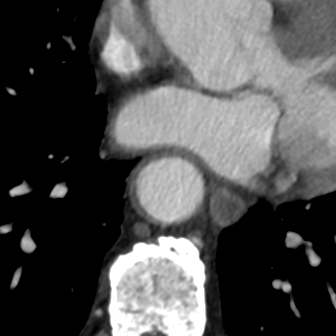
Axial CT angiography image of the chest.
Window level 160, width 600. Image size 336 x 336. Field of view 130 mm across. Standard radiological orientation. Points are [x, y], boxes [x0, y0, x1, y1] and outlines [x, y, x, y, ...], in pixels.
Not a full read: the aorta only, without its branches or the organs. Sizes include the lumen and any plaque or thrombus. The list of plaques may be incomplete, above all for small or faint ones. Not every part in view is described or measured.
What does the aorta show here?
Descending aorta [132, 159, 202, 222]: not aneurysmal, dissected or narrowed, diameter about 26 mm. Patent lumen: near 300 HU. Non-calcified plaque or thrombus: [135, 190], on the right side.